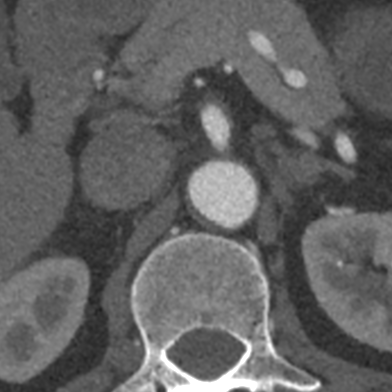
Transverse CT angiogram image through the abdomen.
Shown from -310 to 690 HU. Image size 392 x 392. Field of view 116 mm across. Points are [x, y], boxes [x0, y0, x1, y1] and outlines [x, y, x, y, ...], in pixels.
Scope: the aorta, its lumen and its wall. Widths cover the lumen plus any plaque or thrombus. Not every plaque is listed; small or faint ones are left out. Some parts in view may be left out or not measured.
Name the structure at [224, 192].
Contrast-filled lumen of the abdominal aorta.
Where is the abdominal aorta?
[188, 162, 255, 229].
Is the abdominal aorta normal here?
Not aneurysmal, dissected or narrowed.
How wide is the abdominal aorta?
About 20 mm across.
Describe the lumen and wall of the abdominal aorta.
Contrast-filled lumen: near 420 HU.